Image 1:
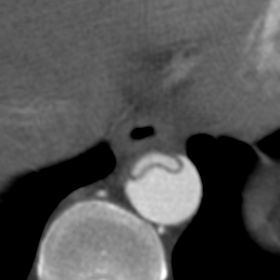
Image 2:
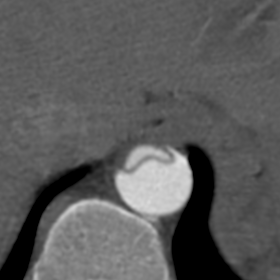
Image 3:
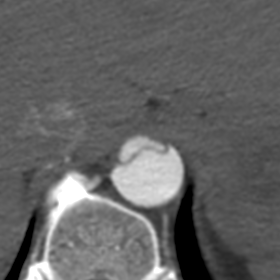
Axial CT angiography series of the aorta from top to bottom.
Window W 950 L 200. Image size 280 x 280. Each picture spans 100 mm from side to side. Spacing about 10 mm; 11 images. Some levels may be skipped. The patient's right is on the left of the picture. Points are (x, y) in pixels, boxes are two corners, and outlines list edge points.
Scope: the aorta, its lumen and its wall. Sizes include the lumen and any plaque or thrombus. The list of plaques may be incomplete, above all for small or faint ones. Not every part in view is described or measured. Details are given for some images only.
Image 3. Aorta (113, 136)-(181, 205): dissection, with two lumens, measuring 25 by 24 mm. True lumen: (139, 145), along the anterior wall. False lumen: (151, 179), near 490 HU.
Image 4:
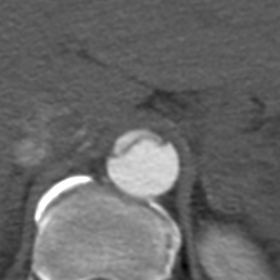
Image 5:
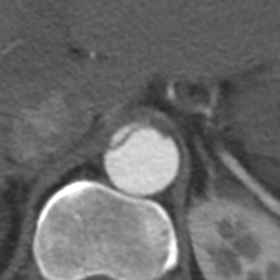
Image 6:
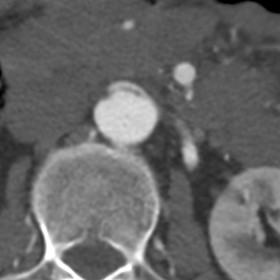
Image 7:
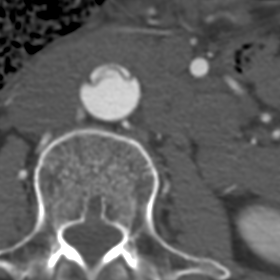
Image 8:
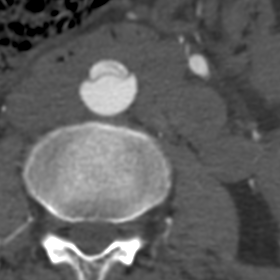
Image 4. Aorta (107, 131)-(177, 199): dissection, 25 x 23 mm. True lumen: (126, 139), on the right anterior side. False lumen: (146, 170), about 490 HU.
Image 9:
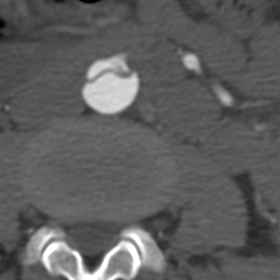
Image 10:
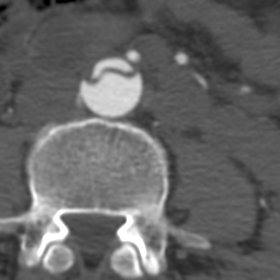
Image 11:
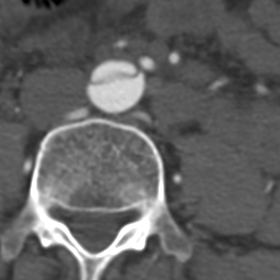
Image 9. Abdominal aorta (83, 57)-(138, 113): dissection, 20 x 19 mm. True lumen: (111, 65), along the anterior wall. False lumen: (109, 94), on the posterior side, near 500 HU.
Conclusion:
Dissection of the aorta, seen from images 1 to 11, widest on image 5 (short axis about 25 mm).